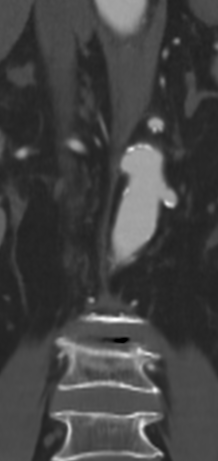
Coronal CT angiography reformat of the abdominal aorta.
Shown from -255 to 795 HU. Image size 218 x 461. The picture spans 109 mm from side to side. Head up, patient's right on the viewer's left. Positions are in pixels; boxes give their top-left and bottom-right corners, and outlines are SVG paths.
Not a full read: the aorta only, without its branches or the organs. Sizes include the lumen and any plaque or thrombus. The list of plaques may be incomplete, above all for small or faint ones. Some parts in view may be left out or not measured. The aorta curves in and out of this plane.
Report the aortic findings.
[{"segment": "descending aorta", "location": "x1=96 y1=0 x2=146 y2=31", "finding": "no dissection or stenosis seen; the true width is hard to judge on this cut", "size": "cut off-center by this plane"},
{"segment": "abdominal aorta", "location": "x1=110 y1=143 x2=168 y2=262", "finding": "no dissection or stenosis seen; the true width is hard to judge on this cut", "size": "only partly in this plane", "calcified plaque": "(x=131, y=149)"}]